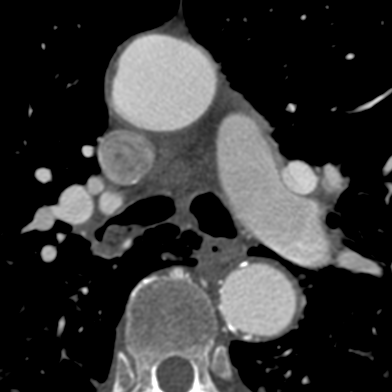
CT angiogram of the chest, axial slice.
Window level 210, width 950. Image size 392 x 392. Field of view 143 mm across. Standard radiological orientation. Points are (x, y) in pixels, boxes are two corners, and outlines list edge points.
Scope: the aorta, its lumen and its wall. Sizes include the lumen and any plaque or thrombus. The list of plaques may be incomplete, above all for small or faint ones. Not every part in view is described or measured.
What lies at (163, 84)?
Patent lumen of the ascending aorta.
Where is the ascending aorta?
Outline (143, 35) (167, 35) (183, 40) (199, 48) (214, 65) (215, 91) (210, 104) (182, 128) (140, 128) (121, 117) (111, 105) (111, 85) (122, 52).
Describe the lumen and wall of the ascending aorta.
Patent lumen: near 440 HU.
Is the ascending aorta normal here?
Slightly wide (borderline), with no dissection or stenosis.
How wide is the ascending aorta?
Measuring 39 by 35 mm.
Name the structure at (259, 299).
Patent lumen of the descending thoracic aorta.
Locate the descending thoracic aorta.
Outline (240, 260) (270, 265) (289, 280) (295, 292) (295, 311) (291, 321) (280, 332) (261, 338) (245, 338) (233, 332) (222, 319) (218, 311) (220, 295) (216, 291) (216, 283) (220, 278) (226, 278).
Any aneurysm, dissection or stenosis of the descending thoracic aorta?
No aneurysm, dissection or stenosis.
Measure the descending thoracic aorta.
Diameter about 29 mm.
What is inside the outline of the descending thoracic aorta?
Patent lumen: near 420 HU. Wall calcification: (231, 327), along the right posterior wall; (244, 264), along the anterior wall.